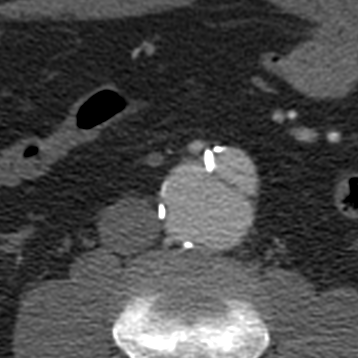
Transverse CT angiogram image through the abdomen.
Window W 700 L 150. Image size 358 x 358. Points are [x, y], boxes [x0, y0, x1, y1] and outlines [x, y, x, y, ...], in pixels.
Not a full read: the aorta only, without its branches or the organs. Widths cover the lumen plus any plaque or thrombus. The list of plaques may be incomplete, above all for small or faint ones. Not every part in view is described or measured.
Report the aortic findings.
Abdominal aorta [155, 142, 255, 249]: dissection, with two lumens. True lumen: outline [224, 147, 238, 149, 253, 164, 255, 191, 252, 194, 236, 190, 234, 183, 222, 183, 208, 176, 207, 171, 214, 169, 214, 154], on the left anterior side. False lumen: outline [178, 165, 206, 174, 246, 198, 252, 219, 246, 232, 231, 245, 208, 249, 206, 242, 196, 248, 190, 240, 168, 239, 163, 218, 166, 207, 160, 197, 166, 179], on the posterior side, near 180 HU. Wall calcification: [161, 211], along the right wall; [188, 244], along the right posterior wall; [209, 163], along the anterior wall.